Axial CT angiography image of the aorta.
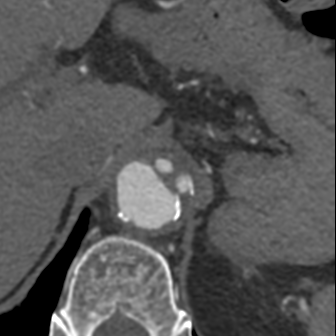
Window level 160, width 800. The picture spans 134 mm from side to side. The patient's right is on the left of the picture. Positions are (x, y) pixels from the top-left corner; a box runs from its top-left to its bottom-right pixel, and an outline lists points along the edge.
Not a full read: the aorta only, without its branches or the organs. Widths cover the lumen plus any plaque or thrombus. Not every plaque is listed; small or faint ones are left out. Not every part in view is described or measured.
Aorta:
Aorta (118, 146)-(194, 232): dilated, about 33 mm across. Lumen: outline (135, 161) (150, 166) (172, 198) (172, 217) (159, 227) (138, 226) (119, 207) (119, 173), on the right posterior side. Non-calcified plaque or thrombus: (152, 155), along the anterior wall; (167, 226), on the posterior side. Calcified plaque: (120, 214), on the right posterior side; (177, 214), on the left posterior side.
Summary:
Dilatation of the aorta. Calcified and non-calcified wall material.